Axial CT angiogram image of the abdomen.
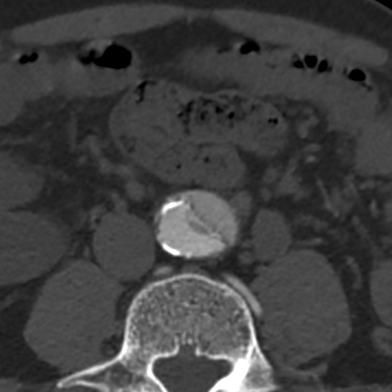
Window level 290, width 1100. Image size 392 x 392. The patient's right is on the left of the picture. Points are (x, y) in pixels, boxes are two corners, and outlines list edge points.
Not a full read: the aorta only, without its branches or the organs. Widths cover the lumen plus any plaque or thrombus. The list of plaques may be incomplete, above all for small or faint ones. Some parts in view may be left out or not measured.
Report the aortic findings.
Abdominal aorta: (153, 190)-(237, 257)
- finding: dissection
- true lumen: (186, 230), along the right posterior wall
- false lumen: outline (188, 190) (210, 192) (233, 210) (233, 220) (237, 223) (233, 242) (219, 241) (215, 229) (218, 223) (207, 219) (193, 205) (183, 204), along the left anterior wall, near 270 HU
- calcified plaque: (171, 205), along the right anterior wall; (174, 252), on the right posterior side